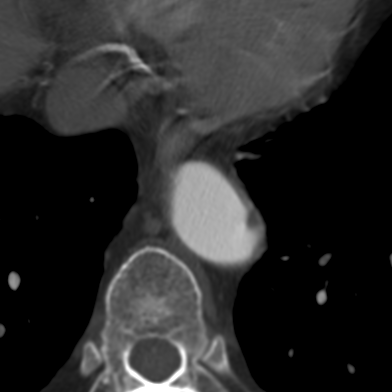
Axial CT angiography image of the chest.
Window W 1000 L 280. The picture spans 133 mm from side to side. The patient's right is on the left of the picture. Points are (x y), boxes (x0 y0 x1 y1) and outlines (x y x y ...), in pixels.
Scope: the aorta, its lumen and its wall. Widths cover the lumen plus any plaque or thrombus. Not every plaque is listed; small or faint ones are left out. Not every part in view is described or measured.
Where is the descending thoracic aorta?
(169 161 261 265).
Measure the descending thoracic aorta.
Short axis about 26 mm (oblique cut).
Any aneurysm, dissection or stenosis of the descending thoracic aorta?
Single lumen, without aneurysm or stenosis.
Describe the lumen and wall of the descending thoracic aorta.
Lumen: near 460 HU. Non-calcified plaque or thrombus: (252 218), on the left side.